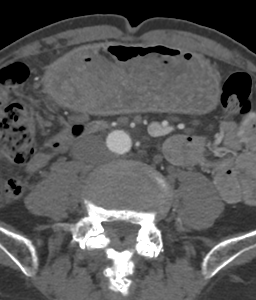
Transverse CT angiogram image through the abdomen.
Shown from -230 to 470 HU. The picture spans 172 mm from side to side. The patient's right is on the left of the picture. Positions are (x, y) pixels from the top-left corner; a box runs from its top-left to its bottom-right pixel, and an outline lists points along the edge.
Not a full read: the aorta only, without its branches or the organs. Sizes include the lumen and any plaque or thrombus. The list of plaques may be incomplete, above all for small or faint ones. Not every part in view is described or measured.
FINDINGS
Abdominal aorta (107, 131)-(130, 155): single lumen, without aneurysm or stenosis, diameter about 16 mm.
IMPRESSION
No aneurysm, dissection or stenosis here.